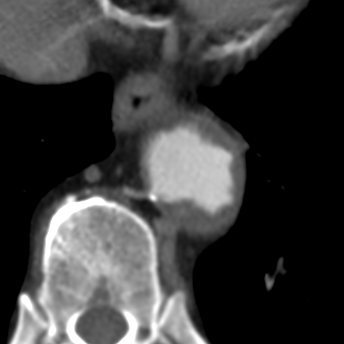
CT angiography of the chest, axial slice.
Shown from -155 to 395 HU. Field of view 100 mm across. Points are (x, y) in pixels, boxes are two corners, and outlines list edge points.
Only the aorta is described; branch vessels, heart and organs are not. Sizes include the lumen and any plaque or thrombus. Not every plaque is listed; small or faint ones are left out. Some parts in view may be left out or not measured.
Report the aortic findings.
Descending aorta (140, 109)-(241, 232): no aneurysm, dissection or stenosis, about 28 mm wide, cut at a slant. Patent lumen: outline (179, 128) (194, 132) (201, 141) (231, 155) (231, 199) (215, 211) (205, 209) (191, 197) (164, 200) (152, 186) (152, 144) (162, 134). Non-calcified wall material: outline (171, 109) (187, 111) (222, 127) (234, 144) (234, 152) (205, 142) (194, 131) (180, 126) (162, 133) (151, 144) (149, 168) (145, 169) (140, 160) (143, 132) (154, 116), along the anterior wall; outline (234, 156) (241, 165) (241, 194) (224, 225) (196, 232) (176, 223) (163, 210) (161, 201) (181, 198) (191, 198) (210, 212) (229, 203) (230, 162), along the posterior wall.